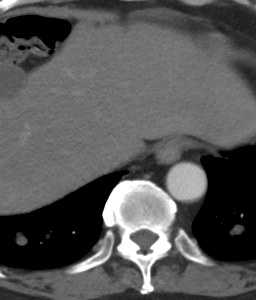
Transverse CT angiogram image through the chest.
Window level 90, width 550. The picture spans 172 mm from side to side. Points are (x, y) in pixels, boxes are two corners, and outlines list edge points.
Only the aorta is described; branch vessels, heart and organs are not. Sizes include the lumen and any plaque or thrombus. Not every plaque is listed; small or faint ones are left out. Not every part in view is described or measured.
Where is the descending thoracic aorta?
(167, 163)-(205, 201).
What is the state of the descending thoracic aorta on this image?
No aneurysm, dissection or stenosis.
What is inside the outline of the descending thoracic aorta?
Lumen: about 210 HU.
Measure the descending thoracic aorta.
Measuring 27 by 26 mm.